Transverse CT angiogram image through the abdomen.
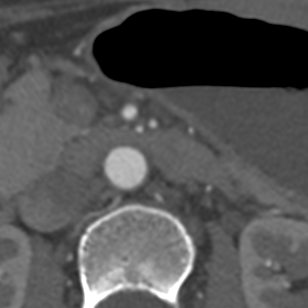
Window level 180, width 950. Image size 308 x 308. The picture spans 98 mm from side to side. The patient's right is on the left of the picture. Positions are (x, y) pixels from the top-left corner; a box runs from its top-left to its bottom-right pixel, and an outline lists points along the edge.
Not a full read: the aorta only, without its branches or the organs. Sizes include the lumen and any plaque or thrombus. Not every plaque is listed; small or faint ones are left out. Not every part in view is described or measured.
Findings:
Abdominal aorta outline (116, 147) (135, 149) (151, 165) (151, 182) (144, 188) (127, 190) (108, 178) (105, 159): single lumen, without aneurysm or stenosis, 16 x 13 mm. Patent lumen: near 380 HU.
Summary:
No aneurysm, dissection or stenosis here.